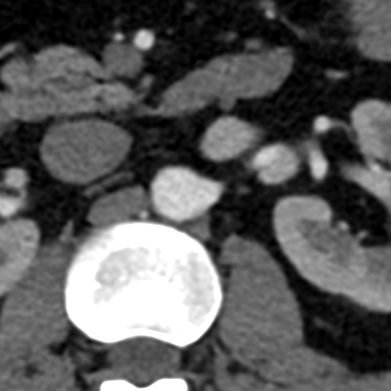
CT angiography of the abdomen, axial slice.
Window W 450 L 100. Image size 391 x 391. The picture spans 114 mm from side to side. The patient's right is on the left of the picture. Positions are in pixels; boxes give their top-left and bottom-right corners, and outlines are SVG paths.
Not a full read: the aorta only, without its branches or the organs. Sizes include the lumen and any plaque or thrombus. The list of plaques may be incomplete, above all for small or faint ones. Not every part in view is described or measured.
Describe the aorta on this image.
Abdominal aorta x1=153 y1=170 x2=214 y2=217: normal, short axis about 14 mm (oblique cut). Contrast-filled lumen: about 230 HU.